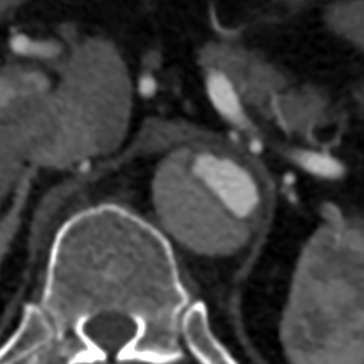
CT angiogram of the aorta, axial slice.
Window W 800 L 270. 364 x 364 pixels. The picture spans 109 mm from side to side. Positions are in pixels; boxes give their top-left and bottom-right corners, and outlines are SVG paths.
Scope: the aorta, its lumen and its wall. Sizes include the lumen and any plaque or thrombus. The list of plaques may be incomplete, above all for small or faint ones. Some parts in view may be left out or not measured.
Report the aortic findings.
Aorta outline M195 148H208L214 155L230 157L251 173L258 187V205L247 222V236L229 252H199L163 221L158 209L156 173L174 153Z: dissection, 33 x 29 mm. True lumen: outline M211 154L230 157L246 168L258 187V204L253 214L242 220L243 228L230 223L232 214L220 208L223 202L211 190L202 193L185 176L197 155Z, along the left anterior wall, near 390 HU. False lumen: outline M178 152L184 176L233 227L231 232L240 229L247 232L228 252H199L192 241L179 237L163 221L158 209L160 184L155 181L156 174L165 163L173 166L171 157Z, along the right posterior wall, about 170 HU.